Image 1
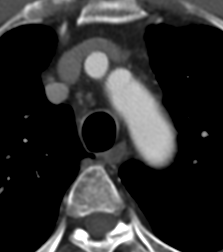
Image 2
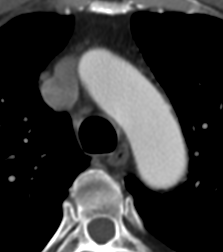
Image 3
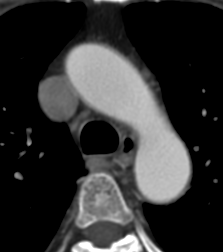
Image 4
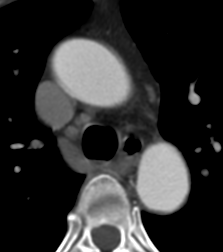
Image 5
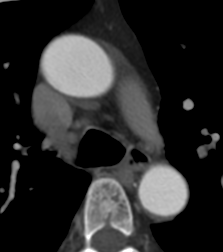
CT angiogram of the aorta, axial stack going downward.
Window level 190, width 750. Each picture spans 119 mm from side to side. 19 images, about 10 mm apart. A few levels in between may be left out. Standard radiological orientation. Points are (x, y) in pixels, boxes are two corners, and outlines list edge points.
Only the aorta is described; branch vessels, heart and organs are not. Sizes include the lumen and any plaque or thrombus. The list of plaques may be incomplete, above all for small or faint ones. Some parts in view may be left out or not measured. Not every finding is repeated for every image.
Image 3. Aortic arch outline (82, 46) (98, 46) (107, 49) (125, 62) (139, 76) (164, 124) (182, 145) (188, 160) (188, 175) (182, 188) (174, 197) (152, 199) (142, 191) (137, 181) (136, 171) (137, 155) (141, 148) (139, 130) (131, 122) (92, 104) (71, 80) (67, 67) (68, 58) (76, 48): no aneurysm, dissection or stenosis, seen along its length, about 28 mm in width.
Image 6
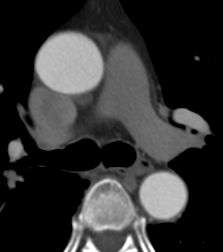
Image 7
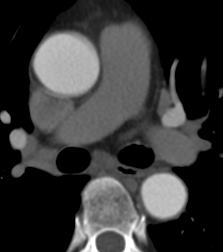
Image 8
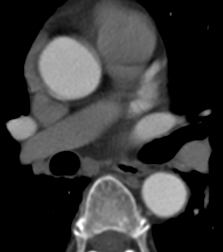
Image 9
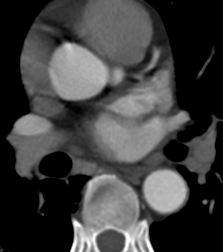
Image 9. Descending thoracic aorta (145, 171)-(184, 210): not aneurysmal, dissected or narrowed, diameter about 22 mm.
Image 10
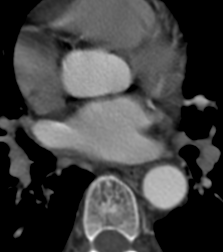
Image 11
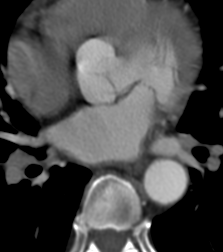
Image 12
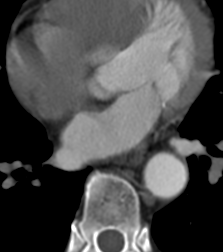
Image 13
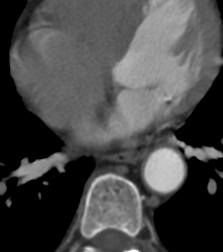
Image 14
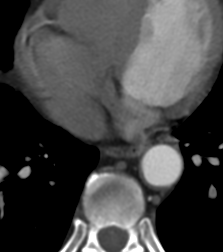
Image 11. Descending thoracic aorta (146, 161)-(184, 202): not aneurysmal, dissected or narrowed, measuring 22 by 21 mm.
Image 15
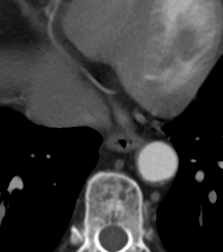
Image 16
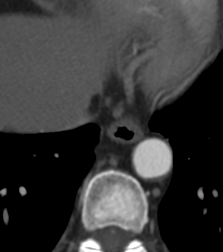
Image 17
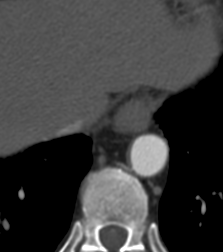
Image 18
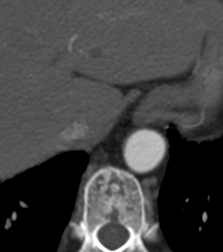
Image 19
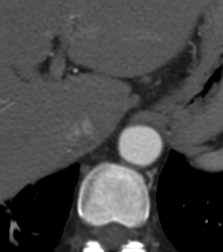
Image 19. Aorta (121, 127)-(159, 163): no aneurysm, dissection or stenosis, 22 x 20 mm.
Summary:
No aneurysm, dissection or stenosis on these images.